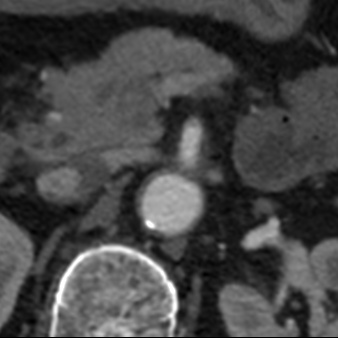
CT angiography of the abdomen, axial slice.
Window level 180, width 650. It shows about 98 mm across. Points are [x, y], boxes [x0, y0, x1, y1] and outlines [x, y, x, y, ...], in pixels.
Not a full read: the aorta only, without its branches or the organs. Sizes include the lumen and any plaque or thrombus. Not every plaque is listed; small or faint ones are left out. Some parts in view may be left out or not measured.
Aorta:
Abdominal aorta [136, 170, 197, 231]: single lumen, without aneurysm or stenosis, diameter about 18 mm. Contrast-filled lumen: outline [164, 175, 181, 177, 185, 189, 191, 185, 197, 189, 197, 213, 176, 231, 157, 229, 152, 216, 143, 215, 148, 186], about 280 HU. Non-calcified wall material: [143, 186], along the right anterior wall. Calcified plaque: [150, 224], on the right posterior side.
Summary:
No aneurysm, dissection or stenosis here. Atherosclerosis, with calcified plaque and non-calcified plaque or thrombus.